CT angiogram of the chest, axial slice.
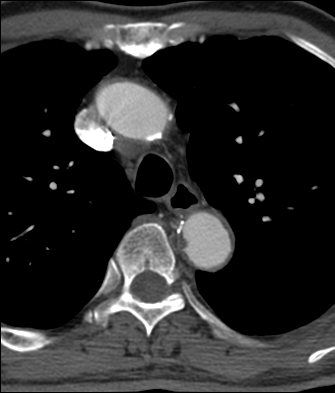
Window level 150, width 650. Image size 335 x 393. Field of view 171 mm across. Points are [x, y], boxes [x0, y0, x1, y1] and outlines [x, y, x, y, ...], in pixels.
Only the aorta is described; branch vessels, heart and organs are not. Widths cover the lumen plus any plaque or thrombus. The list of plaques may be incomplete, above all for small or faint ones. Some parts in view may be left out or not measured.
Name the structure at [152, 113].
Patent lumen of the ascending aorta.
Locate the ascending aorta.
Outline [115, 83, 132, 83, 141, 86, 159, 98, 171, 114, 169, 130, 158, 139, 140, 143, 126, 138, 113, 129, 97, 113, 94, 104, 98, 93, 105, 86].
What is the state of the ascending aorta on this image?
No aneurysm, dissection or stenosis.
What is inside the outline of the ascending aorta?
Patent lumen: [152, 113]. Non-calcified wall material: [167, 127], on the left posterior side. Calcified plaque: [158, 136], on the left posterior side.
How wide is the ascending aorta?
About 27 mm wide, cut at a slant.
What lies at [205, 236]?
Patent lumen of the descending aorta.
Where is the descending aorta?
Outline [202, 210, 218, 212, 227, 222, 230, 230, 230, 250, 227, 256, 219, 264, 211, 266, 199, 266, 190, 261, 179, 249, 176, 232, 176, 225, 180, 220].
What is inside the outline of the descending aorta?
Patent lumen: outline [202, 212, 219, 220, 227, 232, 230, 243, 227, 256, 219, 264, 211, 266, 197, 265, 184, 250, 188, 242, 183, 236, 181, 226, 190, 216]. Non-calcified wall material: [182, 242], on the right side; [224, 223], on the left anterior side. Calcified plaque: [178, 230], on the right anterior side.
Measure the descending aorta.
Diameter about 29 mm.
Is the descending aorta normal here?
No aneurysm, dissection or stenosis.